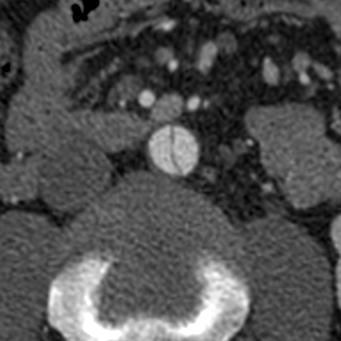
Transverse CT angiogram image through the abdomen.
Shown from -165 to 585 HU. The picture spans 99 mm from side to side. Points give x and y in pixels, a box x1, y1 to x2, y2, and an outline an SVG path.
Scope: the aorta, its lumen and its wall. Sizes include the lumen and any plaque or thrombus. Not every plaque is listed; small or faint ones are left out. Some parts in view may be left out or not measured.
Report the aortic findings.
Abdominal aorta: x1=154 y1=127 x2=194 y2=170
- finding: dissection, with two lumens
- size: about 13 mm across
- true lumen: outline M175 127L184 129L188 136L185 140L194 144V160L180 170L172 169Z
- false lumen: (x=166, y=147), along the right wall, about 350 HU